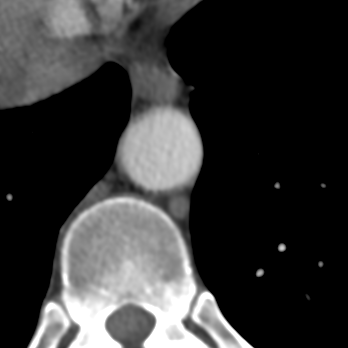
CT angiography of the chest, axial slice.
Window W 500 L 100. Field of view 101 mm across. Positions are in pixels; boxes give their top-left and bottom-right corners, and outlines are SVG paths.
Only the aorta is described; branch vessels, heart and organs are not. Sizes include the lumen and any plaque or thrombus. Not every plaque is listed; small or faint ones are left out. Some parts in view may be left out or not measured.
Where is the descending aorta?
x1=121 y1=108 x2=201 y2=189.
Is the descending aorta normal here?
Single lumen, without aneurysm or stenosis.
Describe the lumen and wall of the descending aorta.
Contrast-filled lumen: near 220 HU.
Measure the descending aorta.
24 x 23 mm.